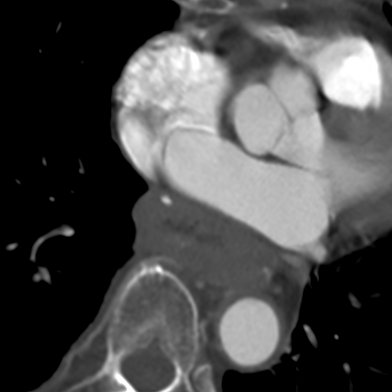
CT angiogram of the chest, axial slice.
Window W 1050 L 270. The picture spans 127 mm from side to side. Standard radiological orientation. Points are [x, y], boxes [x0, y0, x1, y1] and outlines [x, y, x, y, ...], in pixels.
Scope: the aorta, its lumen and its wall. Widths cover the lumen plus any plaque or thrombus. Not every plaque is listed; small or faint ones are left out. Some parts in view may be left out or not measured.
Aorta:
Descending aorta [215, 289, 288, 370]: not aneurysmal, dissected or narrowed, 27 x 24 mm. Lumen: outline [244, 299, 265, 303, 278, 326, 274, 349, 253, 364, 233, 360, 225, 351, 221, 337, 223, 316, 232, 305]. Non-calcified plaque or thrombus: outline [239, 289, 259, 289, 286, 310, 288, 339, 279, 350, 275, 349, 279, 339, 277, 318, 261, 300, 238, 300, 220, 321, 215, 320, 219, 303], along the anterior wall, about 70 HU.
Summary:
No aneurysm, dissection or stenosis here. Atherosclerosis, with non-calcified plaque or thrombus.